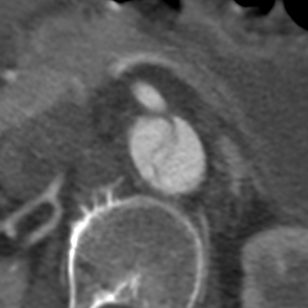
Axial CT angiogram image of the abdomen.
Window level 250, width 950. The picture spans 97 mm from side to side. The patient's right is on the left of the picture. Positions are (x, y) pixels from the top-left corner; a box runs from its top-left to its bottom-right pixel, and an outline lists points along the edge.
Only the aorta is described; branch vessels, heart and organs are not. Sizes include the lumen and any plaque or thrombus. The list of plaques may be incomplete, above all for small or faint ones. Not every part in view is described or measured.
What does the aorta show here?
Abdominal aorta (128, 118)-(203, 194): dissection, with two lumens, about 22 mm wide, cut at a slant. True lumen: (148, 136), along the right anterior wall. False lumen: outline (173, 118) (186, 120) (193, 127) (203, 152) (203, 173) (192, 190) (164, 194) (143, 179) (143, 170) (155, 151) (168, 143), along the left posterior wall, about 430 HU.